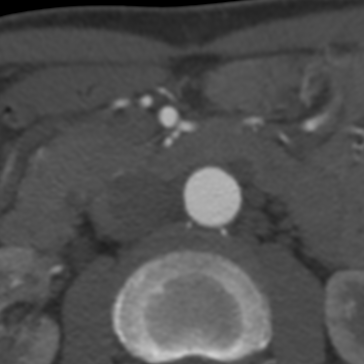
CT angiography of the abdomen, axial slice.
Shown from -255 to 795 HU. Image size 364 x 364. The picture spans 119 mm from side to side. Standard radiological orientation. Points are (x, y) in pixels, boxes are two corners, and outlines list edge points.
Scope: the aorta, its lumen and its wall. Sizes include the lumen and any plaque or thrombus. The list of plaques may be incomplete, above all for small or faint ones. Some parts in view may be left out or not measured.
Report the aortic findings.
Abdominal aorta outline (200, 169) (221, 169) (238, 186) (238, 206) (221, 223) (200, 223) (184, 207) (184, 185): no aneurysm, dissection or stenosis, diameter about 18 mm.